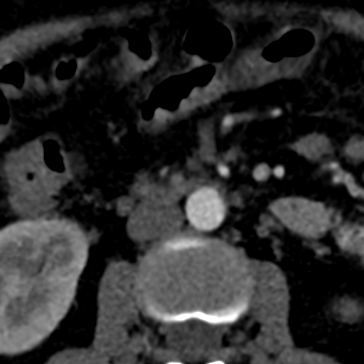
CT angiography of the abdomen, axial slice.
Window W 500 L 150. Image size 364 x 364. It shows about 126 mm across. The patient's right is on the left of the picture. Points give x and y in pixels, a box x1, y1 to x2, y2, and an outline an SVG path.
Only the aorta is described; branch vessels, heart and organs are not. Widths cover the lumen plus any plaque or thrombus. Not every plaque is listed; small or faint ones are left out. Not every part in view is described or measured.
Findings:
Abdominal aorta outline M200 188H213L223 202V218L209 230L195 228L187 218V200Z: normal, 15 x 13 mm.
IMPRESSION
Normal aorta here.